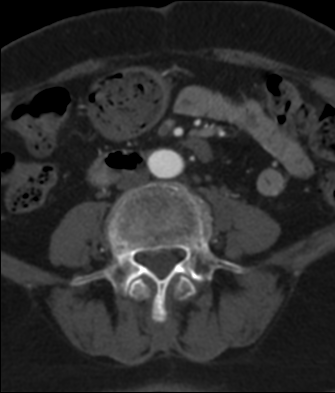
Transverse CT angiogram image through the abdomen.
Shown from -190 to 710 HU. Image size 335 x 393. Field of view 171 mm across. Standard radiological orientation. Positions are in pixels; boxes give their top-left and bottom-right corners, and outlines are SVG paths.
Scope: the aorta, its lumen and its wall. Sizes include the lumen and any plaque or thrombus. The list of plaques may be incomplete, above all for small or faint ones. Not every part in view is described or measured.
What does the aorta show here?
Abdominal aorta x1=148 y1=151 x2=181 y2=177: no aneurysm, dissection or stenosis, about 14 mm wide, cut at a slant. Patent lumen: near 450 HU.